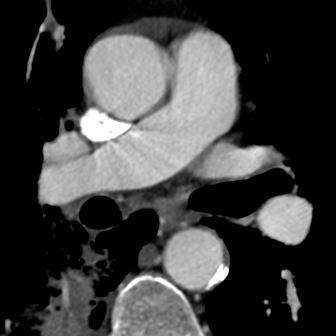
Axial CT angiography image of the chest.
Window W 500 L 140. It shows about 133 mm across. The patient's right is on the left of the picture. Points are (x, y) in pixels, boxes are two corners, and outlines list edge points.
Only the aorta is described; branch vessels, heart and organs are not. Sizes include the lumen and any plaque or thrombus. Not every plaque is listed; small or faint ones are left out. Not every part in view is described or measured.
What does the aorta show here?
Proximal ascending aorta: (84, 34)-(166, 120)
- finding: single lumen, without aneurysm or stenosis
- size: 34 x 33 mm
- patent lumen: about 250 HU
Descending thoracic aorta: (164, 229)-(228, 289)
- finding: not aneurysmal, dissected or narrowed
- size: 26 x 24 mm
- patent lumen: about 250 HU
- wall calcification: (225, 272), on the left posterior side